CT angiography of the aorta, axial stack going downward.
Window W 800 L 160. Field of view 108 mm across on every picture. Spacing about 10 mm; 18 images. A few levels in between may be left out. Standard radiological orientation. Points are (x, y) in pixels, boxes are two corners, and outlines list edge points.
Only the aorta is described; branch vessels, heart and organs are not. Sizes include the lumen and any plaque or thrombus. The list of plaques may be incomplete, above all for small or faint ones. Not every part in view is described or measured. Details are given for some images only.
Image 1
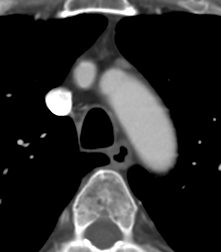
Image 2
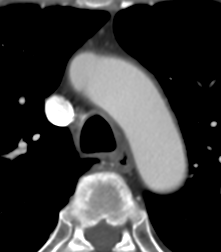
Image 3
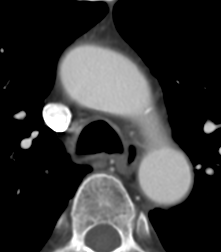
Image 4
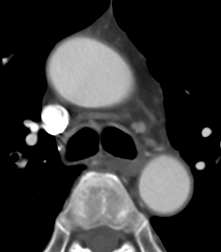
Image 4. Ascending aorta (50, 37)-(130, 106): no aneurysm, dissection or stenosis, about 33 mm wide, cut at a slant. Descending aorta (140, 157)-(189, 211): single lumen, without aneurysm or stenosis, measuring 28 by 24 mm.
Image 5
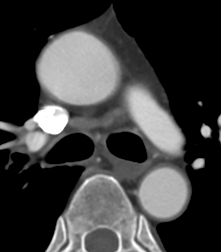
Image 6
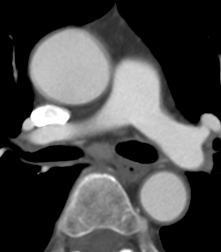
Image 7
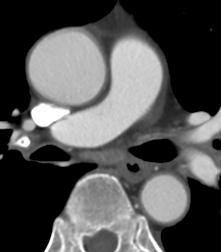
Image 6. Ascending aorta (30, 29)-(109, 103): slightly wide (borderline), with no dissection or stenosis, measuring 39 by 36 mm. Descending aorta (141, 172)-(185, 221): single lumen, without aneurysm or stenosis, about 23 mm across.
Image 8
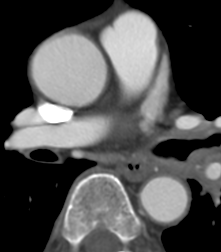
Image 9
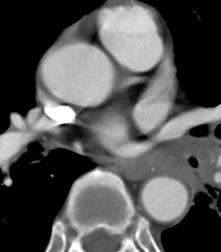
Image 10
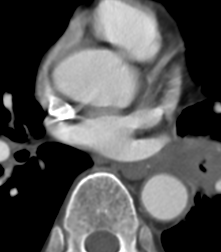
Image 9. Proximal ascending aorta (78, 60): no dissection or stenosis seen. Descending aorta (142, 178)-(186, 221): single lumen, without aneurysm or stenosis, measuring 23 by 21 mm.
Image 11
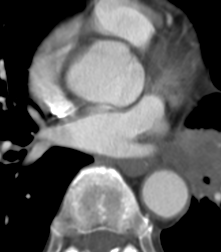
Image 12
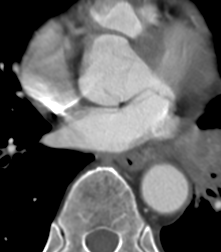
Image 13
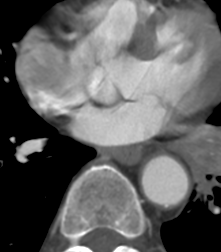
Image 13. Descending aorta (138, 153)-(189, 206): not aneurysmal, dissected or narrowed, measuring 27 by 26 mm. Lumen: (165, 181). Non-calcified plaque or thrombus: (142, 168), on the right anterior side.
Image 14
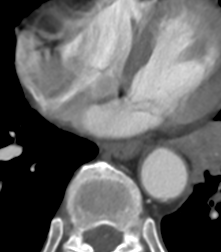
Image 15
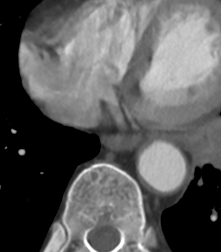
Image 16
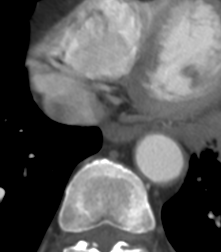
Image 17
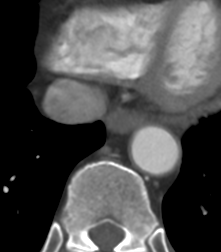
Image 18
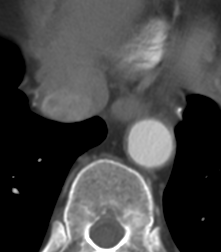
Image 18. Descending aorta (123, 119)-(171, 166): single lumen, without aneurysm or stenosis, about 24 mm across. Non-calcified plaque or thrombus: (126, 142), on the right side.
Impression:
Borderline calibre of the ascending aorta, seen from images 5 to 8. No dissection or stenosis on these images. Atherosclerosis, with non-calcified plaque or thrombus.